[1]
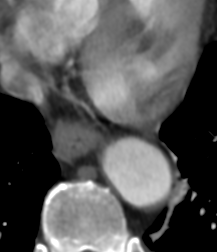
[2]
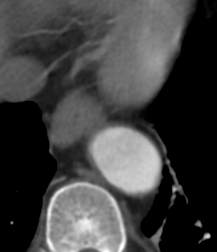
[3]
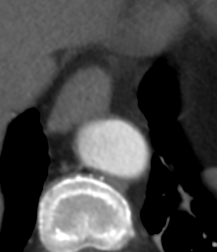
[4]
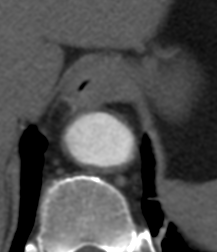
Consecutive axial CT angiogram images running from head to feet.
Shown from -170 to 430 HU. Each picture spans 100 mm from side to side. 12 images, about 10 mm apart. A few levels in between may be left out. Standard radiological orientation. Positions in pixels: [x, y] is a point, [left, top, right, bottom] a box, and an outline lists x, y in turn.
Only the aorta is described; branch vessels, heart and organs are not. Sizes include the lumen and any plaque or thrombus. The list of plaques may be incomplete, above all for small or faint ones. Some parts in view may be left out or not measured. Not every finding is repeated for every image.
Image 4. Aorta outline [89, 112, 105, 112, 126, 129, 129, 134, 129, 148, 120, 162, 108, 166, 91, 165, 80, 162, 73, 155, 67, 140, 69, 127, 80, 115]: not aneurysmal, dissected or narrowed, about 27 mm across.
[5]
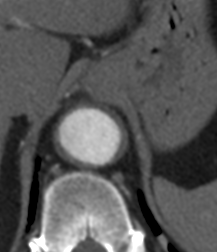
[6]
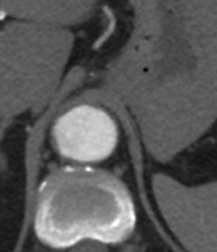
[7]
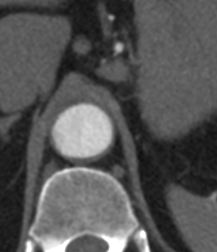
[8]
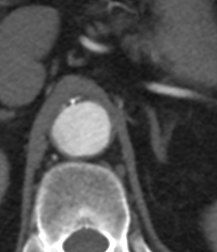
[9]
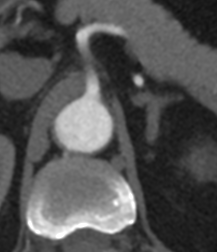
Image 8. Abdominal aorta outline [74, 92, 93, 93, 111, 112, 107, 143, 92, 155, 70, 156, 58, 145, 53, 136, 53, 112]: mildly dilated, diameter about 29 mm. Non-calcified plaque or thrombus: [56, 113], on the right side; [85, 96], on the anterior side.
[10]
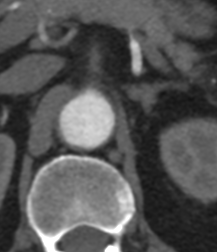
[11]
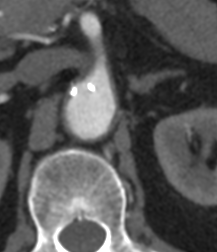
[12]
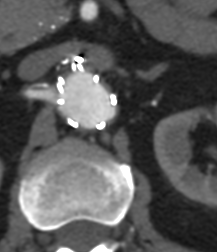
Image 11. Abdominal aorta outline [83, 80, 104, 80, 113, 94, 114, 110, 110, 124, 101, 134, 94, 137, 79, 136, 67, 118, 67, 101, 72, 89]: no aneurysm, dissection or stenosis, about 22 mm wide, cut at a slant.
Summary:
Mild dilatation of the aorta, seen from images 6 to 10. No dissection or stenosis on these images. Non-calcified plaque or thrombus.